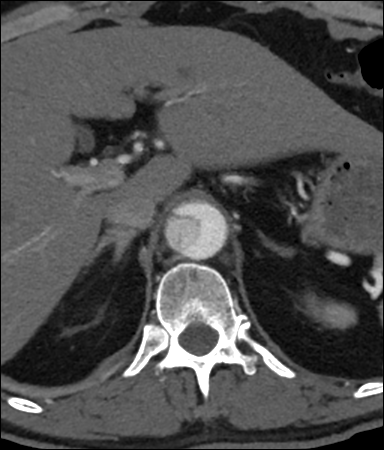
Axial CT angiogram image of the aorta.
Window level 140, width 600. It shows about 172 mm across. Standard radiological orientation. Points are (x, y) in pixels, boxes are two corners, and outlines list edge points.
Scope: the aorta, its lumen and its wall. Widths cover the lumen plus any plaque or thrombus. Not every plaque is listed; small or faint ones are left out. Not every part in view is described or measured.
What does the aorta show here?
Aorta: (167, 203)-(225, 258)
- finding: dissected, with a true and a false lumen
- size: measuring 27 by 25 mm
- true lumen: outline (192, 216) (197, 218) (196, 224) (200, 225) (197, 239) (187, 246) (175, 249) (167, 238) (168, 221) (191, 219), along the right wall, near 220 HU
- false lumen: (212, 233), on the left side, near 290 HU